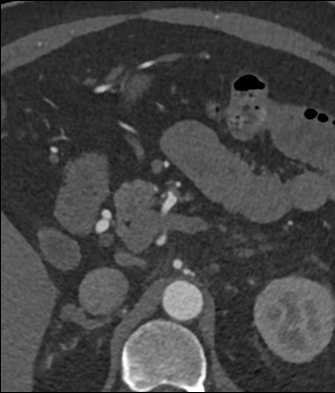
Axial CT angiography image of the aorta.
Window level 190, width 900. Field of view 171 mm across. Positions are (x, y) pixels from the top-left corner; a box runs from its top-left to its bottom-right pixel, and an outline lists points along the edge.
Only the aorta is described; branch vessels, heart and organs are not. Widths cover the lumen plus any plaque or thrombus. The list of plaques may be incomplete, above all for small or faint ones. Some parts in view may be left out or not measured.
Findings:
Aorta (162, 280)-(202, 320): not aneurysmal, dissected or narrowed, diameter about 21 mm. Contrast-filled lumen: near 340 HU.
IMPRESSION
No aneurysm, dissection or stenosis here.